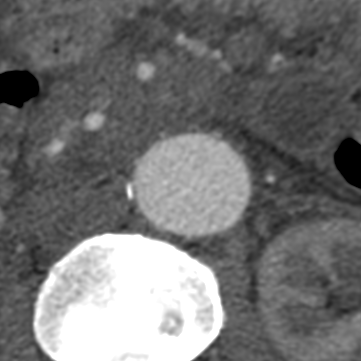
Transverse CT angiography image through the abdomen.
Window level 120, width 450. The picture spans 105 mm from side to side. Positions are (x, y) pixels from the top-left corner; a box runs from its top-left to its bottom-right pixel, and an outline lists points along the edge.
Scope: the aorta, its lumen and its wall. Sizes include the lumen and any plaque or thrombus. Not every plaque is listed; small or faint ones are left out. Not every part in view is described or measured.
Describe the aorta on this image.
Abdominal aorta: (126, 133)-(249, 236)
- finding: aneurysmal dilatation
- size: 35 x 30 mm
- patent lumen: near 200 HU
- wall calcification: (129, 192), on the right side